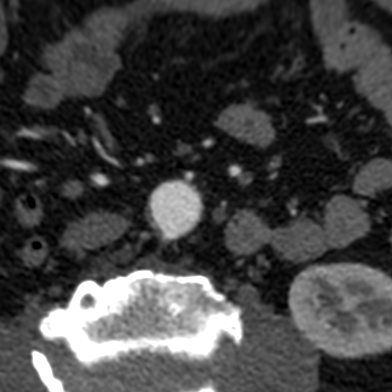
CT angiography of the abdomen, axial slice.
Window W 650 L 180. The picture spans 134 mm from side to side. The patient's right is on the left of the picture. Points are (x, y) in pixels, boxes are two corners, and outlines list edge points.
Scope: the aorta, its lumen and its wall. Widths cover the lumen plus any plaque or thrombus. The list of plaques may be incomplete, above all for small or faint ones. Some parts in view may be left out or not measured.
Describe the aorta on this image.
Abdominal aorta: (149, 184)-(197, 236)
- finding: no aneurysm, dissection or stenosis
- size: measuring 18 by 16 mm
- lumen: near 320 HU